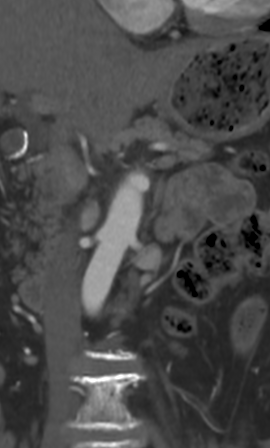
CT angiogram of the abdomen, coronal view.
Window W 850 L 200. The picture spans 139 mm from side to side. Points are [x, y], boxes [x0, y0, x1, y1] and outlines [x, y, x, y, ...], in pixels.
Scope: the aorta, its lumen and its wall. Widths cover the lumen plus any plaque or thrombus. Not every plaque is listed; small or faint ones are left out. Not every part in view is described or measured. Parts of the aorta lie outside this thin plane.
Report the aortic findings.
Abdominal aorta outline [131, 173, 141, 173, 148, 178, 148, 187, 141, 192, 140, 217, 135, 231, 136, 241, 123, 250, 105, 297, 98, 308, 88, 310, 82, 297, 82, 285, 86, 270, 100, 243, 98, 231, 108, 216, 119, 187, 124, 184]: single lumen, without aneurysm or stenosis, greatest width here about 17 mm.